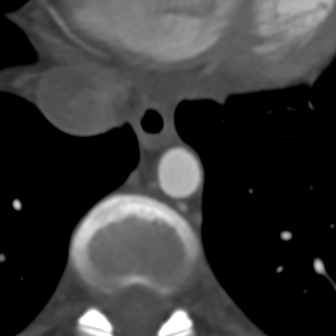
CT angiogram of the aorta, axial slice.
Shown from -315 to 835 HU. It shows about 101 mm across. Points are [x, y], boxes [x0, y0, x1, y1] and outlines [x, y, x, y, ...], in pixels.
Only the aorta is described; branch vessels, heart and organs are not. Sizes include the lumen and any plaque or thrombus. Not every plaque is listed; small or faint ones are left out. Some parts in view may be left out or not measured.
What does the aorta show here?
Aorta: [161, 152, 198, 195]
- finding: not aneurysmal, dissected or narrowed
- size: measuring 14 by 11 mm